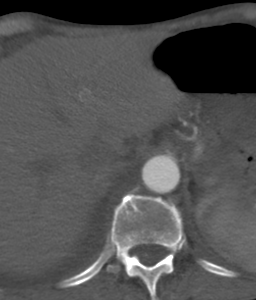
Transverse CT angiogram image through the aorta.
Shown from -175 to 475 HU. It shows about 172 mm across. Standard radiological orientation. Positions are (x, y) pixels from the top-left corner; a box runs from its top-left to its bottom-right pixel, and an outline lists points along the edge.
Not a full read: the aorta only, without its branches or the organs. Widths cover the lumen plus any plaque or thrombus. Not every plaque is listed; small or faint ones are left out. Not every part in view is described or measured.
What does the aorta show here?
Aorta (143, 156)-(178, 192): single lumen, without aneurysm or stenosis, diameter about 24 mm. Patent lumen: about 280 HU.